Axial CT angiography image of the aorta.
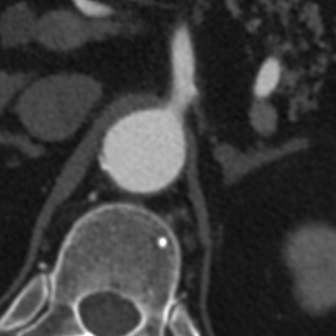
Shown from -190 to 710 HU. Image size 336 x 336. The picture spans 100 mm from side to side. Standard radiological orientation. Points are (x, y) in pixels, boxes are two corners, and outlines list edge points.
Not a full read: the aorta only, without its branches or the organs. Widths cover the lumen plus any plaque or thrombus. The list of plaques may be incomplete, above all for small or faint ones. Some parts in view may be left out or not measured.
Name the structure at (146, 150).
Contrast-filled lumen of the aorta.
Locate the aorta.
Outline (139, 110) (157, 110) (183, 131) (185, 140) (185, 158) (178, 174) (162, 188) (149, 192) (123, 188) (103, 167) (107, 131) (119, 119).
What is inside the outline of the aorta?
Contrast-filled lumen: near 440 HU.
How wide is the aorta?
Diameter about 25 mm.
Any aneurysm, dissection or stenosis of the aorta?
Single lumen, without aneurysm or stenosis.